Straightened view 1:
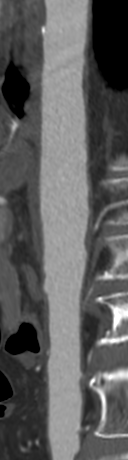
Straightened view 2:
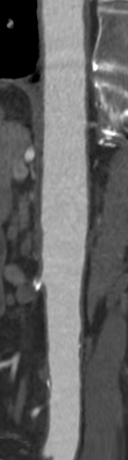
Straightened (curved planar) CT angiogram reformats of the aorta in two planes at right angles.
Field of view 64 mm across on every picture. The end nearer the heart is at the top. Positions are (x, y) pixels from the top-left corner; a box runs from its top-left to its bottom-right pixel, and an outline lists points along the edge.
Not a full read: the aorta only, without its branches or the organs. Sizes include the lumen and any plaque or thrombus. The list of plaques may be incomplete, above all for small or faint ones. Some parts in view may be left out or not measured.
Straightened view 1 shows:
Aorta from the descending thoracic part to the abdominal part: (39, 0)-(89, 459)
- finding: single lumen, without aneurysm or stenosis
- size: greatest width here about 24 mm
- non-calcified wall material: (43, 11)
- calcified plaque: (43, 30)
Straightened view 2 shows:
Aorta from the descending thoracic part to the abdominal part: (38, 0)-(87, 459)
- finding: no aneurysm, dissection or stenosis
- size: greatest width here about 24 mm
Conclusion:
No aneurysm, dissection or stenosis here. Atherosclerosis, with calcified plaque and non-calcified plaque or thrombus.